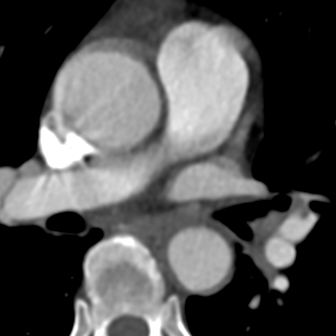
CT angiogram of the chest, axial slice.
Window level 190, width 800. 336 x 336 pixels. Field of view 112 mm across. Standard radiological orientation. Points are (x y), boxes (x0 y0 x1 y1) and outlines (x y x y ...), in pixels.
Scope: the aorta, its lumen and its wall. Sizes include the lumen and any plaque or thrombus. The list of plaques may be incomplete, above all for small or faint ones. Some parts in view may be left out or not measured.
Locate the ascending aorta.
(53 51 159 152).
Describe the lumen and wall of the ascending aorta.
Lumen: near 330 HU.
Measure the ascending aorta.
Diameter about 35 mm.
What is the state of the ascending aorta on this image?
Borderline calibre; not dissected or narrowed.
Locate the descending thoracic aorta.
(168 229 229 290).
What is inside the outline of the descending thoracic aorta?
Lumen: near 330 HU.
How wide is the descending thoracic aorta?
Diameter about 21 mm.
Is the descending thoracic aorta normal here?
Unremarkable.